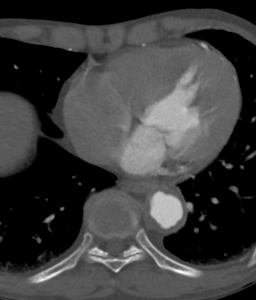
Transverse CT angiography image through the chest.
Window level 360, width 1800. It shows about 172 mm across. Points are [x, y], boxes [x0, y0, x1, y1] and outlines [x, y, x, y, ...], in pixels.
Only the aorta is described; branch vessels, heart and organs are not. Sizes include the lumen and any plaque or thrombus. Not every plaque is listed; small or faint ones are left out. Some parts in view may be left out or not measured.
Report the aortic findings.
Descending aorta: [144, 187, 185, 231]
- finding: not aneurysmal, dissected or narrowed
- size: diameter about 29 mm
- lumen: outline [157, 191, 175, 196, 182, 206, 181, 218, 168, 228, 161, 227, 149, 212, 149, 198]
- non-calcified wall material: outline [147, 197, 149, 201, 149, 215, 161, 228, 168, 229, 174, 226, 182, 218, 184, 206, 185, 216, 183, 221, 177, 227, 169, 231, 154, 229, 148, 224, 144, 216, 144, 203], on the right posterior side; outline [159, 187, 170, 188, 177, 194, 174, 195, 165, 193, 162, 190, 153, 190], on the anterior side